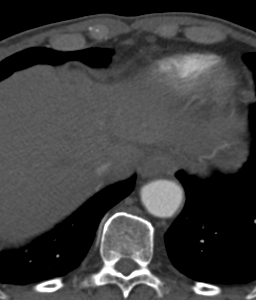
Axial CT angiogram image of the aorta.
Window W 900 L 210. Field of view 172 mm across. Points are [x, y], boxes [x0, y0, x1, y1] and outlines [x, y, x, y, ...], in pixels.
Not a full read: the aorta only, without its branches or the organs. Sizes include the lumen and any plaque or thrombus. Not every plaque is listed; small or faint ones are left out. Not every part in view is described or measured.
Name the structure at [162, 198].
Lumen of the aorta.
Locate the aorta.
Outline [159, 180, 173, 182, 181, 190, 180, 202, 169, 216, 159, 216, 150, 212, 142, 200, 142, 189, 146, 185].
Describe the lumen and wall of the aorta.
Lumen: about 370 HU.
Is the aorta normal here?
No aneurysm, dissection or stenosis.
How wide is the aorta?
Measuring 27 by 25 mm.